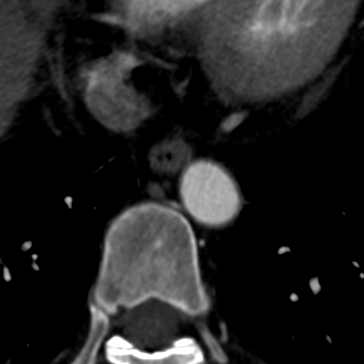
Axial CT angiogram image of the chest.
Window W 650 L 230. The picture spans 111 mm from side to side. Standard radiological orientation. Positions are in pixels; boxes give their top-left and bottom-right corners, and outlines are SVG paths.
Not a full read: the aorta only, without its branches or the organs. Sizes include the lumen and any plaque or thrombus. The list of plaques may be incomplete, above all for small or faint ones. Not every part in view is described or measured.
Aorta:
Descending thoracic aorta x1=179 y1=160 x2=240 y2=225: no aneurysm, dissection or stenosis, short axis about 17 mm (oblique cut). Patent lumen: near 330 HU.
Conclusion:
No aneurysm, dissection or stenosis here.